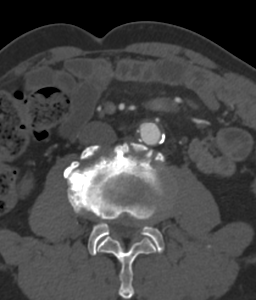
Axial CT angiography image of the abdomen.
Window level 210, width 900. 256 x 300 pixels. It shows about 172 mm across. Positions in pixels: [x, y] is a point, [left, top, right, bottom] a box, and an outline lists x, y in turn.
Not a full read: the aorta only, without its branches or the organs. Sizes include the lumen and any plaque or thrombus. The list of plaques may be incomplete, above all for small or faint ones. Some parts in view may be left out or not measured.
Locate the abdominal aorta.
[138, 121, 164, 144].
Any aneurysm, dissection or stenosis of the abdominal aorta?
Not aneurysmal, dissected or narrowed.
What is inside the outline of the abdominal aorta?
Contrast-filled lumen: outline [143, 123, 154, 123, 156, 125, 160, 133, 158, 142, 147, 144, 142, 140, 139, 130]. Calcified plaque: [162, 140], along the left posterior wall.
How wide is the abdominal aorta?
19 x 16 mm.